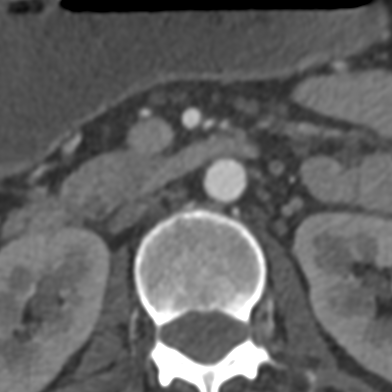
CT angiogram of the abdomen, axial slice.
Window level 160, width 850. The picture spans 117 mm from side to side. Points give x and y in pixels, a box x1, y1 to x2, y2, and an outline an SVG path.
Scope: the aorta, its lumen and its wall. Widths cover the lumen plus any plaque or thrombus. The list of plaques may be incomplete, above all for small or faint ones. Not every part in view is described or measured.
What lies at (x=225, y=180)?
Patent lumen of the abdominal aorta.
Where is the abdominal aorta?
Outline M219 159H232L244 171V187L230 201H219L205 187L207 171Z.
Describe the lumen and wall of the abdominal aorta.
Patent lumen: near 350 HU.
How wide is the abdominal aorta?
13 x 12 mm.
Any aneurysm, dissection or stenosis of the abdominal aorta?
Unremarkable.